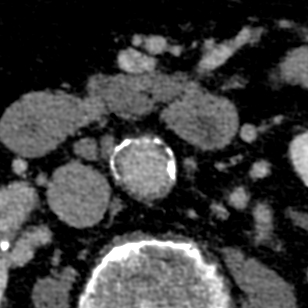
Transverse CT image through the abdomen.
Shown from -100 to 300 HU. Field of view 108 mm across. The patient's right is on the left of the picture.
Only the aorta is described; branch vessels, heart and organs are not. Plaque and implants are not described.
The image passes through the abdominal aorta.
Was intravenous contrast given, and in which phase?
This is a venous-phase CT. Attenuation in the aorta is near 140 HU.
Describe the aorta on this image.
No significant aortic disease.